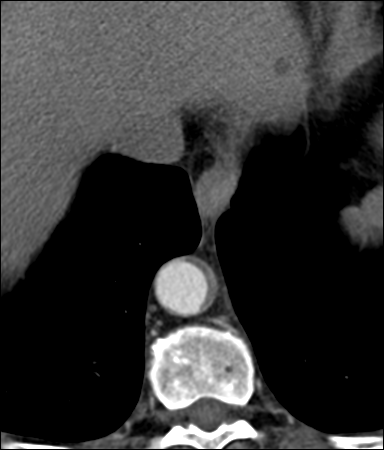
Axial CT angiography image of the aorta.
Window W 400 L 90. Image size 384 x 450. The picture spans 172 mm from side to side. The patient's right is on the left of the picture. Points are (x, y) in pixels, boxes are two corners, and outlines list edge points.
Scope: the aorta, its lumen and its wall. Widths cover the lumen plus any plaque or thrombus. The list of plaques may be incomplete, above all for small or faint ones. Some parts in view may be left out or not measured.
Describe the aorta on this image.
Aorta outline (180, 255) (201, 258) (216, 274) (218, 293) (215, 302) (198, 317) (174, 317) (166, 312) (156, 299) (155, 280) (158, 271) (171, 258): no aneurysm, dissection or stenosis, about 29 mm across. Lumen: outline (181, 259) (196, 266) (206, 279) (206, 296) (200, 311) (195, 314) (184, 315) (171, 311) (161, 304) (156, 294) (156, 278) (161, 268) (171, 261), near 200 HU. Non-calcified plaque or thrombus: outline (185, 255) (206, 261) (216, 274) (218, 293) (215, 302) (204, 313) (201, 313) (201, 306) (206, 301) (209, 288) (207, 279) (195, 264) (185, 260), along the left wall, near 50 HU.